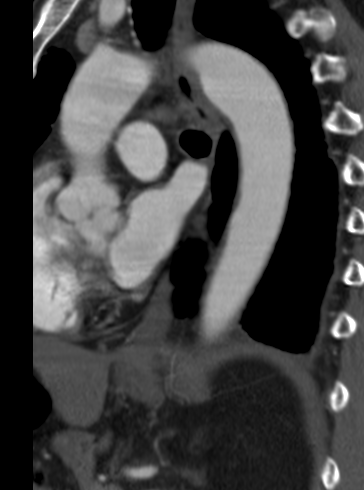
CT angiography, oblique sagittal view along the aortic arch.
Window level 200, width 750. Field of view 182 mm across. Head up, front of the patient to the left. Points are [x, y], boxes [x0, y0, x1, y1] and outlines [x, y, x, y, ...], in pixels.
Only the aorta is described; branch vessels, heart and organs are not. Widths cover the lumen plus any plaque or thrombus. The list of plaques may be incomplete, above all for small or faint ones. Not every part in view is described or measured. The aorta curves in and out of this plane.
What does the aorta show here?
Aorta from the ascending part to the arch outline [105, 42, 116, 52, 137, 57, 151, 67, 150, 80, 112, 129, 97, 157, 97, 168, 110, 184, 115, 185, 117, 203, 113, 208, 116, 213, 61, 213, 57, 196, 72, 182, 78, 167, 76, 155, 62, 133, 63, 103, 80, 67, 96, 47]: single lumen, without aneurysm or stenosis, greatest width here about 31 mm.
Aorta from the arch to the descending thoracic part outline [205, 44, 223, 44, 247, 54, 277, 84, 292, 120, 294, 147, 286, 206, 273, 248, 238, 317, 214, 330, 227, 333, 221, 336, 202, 335, 206, 330, 202, 298, 207, 293, 208, 270, 241, 188, 241, 167, 228, 122, 204, 92, 200, 74, 189, 60, 189, 50]: mild dilatation in the descending part, greatest width here about 31 mm. Non-calcified plaque or thrombus: [215, 264]; [230, 125]; [237, 200].